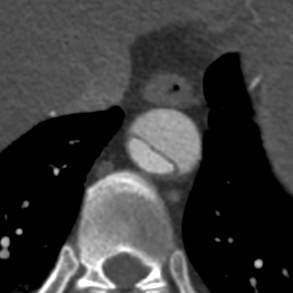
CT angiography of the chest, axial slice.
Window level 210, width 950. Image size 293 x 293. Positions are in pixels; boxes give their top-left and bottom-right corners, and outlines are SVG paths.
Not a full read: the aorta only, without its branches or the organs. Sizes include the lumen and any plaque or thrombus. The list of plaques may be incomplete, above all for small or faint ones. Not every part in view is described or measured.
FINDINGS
Descending thoracic aorta x1=127 y1=109 x2=200 y2=177: dissection, with two lumens. True lumen: outline M128 142L151 150L170 172H146L130 156Z, on the right posterior side. False lumen: outline M153 109L179 111L193 123L198 133L200 151L188 170L181 172L171 158L168 159L172 164L170 168L157 155L160 151L152 145L148 148L130 142L133 136L141 138L137 133H132V125L137 118Z, near 320 HU. Non-calcified wall material: (x=175, y=173), on the posterior side.
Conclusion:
Dissection of the descending thoracic aorta.